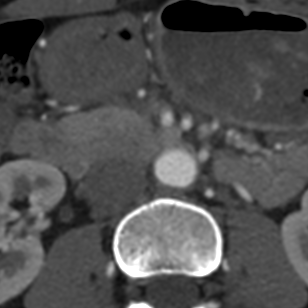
Transverse CT angiography image through the abdomen.
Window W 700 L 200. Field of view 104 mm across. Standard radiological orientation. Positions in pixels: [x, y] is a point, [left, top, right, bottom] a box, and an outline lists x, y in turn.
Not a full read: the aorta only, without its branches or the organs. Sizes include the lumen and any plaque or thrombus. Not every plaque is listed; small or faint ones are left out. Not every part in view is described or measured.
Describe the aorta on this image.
Abdominal aorta [155, 151, 194, 185]: not aneurysmal, dissected or narrowed, measuring 14 by 12 mm.